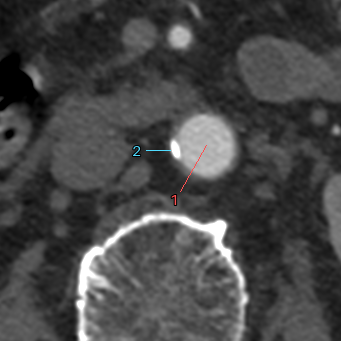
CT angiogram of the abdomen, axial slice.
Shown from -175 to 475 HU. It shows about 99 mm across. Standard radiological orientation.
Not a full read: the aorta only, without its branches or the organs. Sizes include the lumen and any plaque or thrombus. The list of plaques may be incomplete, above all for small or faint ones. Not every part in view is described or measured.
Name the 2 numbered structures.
1. Contrast-filled lumen of the abdominal aorta.
2. Wall calcification in the abdominal aorta.
No aneurysm, dissection or stenosis here. Atherosclerosis, with calcified plaque.